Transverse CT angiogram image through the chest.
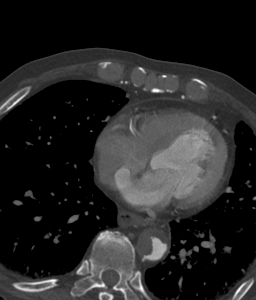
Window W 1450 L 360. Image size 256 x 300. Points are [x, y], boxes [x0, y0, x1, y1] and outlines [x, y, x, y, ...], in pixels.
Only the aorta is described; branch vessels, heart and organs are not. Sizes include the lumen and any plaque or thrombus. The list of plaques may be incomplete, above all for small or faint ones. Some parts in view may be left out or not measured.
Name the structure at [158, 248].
Patent lumen of the descending aorta.
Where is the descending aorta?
[140, 231, 166, 259].
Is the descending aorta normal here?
Non-enhancing wall thickening beside a narrowed lumen.
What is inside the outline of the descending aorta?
Patent lumen: [158, 248], along the left posterior wall, taking 40% of the vessel's area, near 580 HU. Wall thickening: outline [150, 231, 156, 231, 162, 234, 166, 243, 163, 243, 156, 237, 152, 237, 152, 251, 150, 254, 144, 254, 140, 247, 140, 241, 143, 235], on the right anterior side.